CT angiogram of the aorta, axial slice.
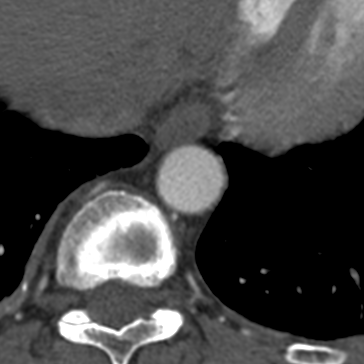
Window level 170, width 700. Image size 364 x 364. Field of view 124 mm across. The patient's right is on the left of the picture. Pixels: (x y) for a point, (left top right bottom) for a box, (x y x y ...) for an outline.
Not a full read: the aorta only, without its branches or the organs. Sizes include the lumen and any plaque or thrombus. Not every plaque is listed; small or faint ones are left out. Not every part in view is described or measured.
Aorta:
Aorta (159 147 221 211): single lumen, without aneurysm or stenosis, 23 x 22 mm.
Conclusion:
No aneurysm, dissection or stenosis here.